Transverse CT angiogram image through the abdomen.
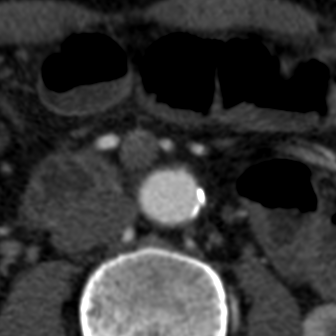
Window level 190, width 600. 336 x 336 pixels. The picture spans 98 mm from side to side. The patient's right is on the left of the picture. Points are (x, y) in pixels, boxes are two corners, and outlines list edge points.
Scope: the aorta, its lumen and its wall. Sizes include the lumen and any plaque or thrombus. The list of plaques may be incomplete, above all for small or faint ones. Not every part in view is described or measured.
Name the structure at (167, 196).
Lumen of the abdominal aorta.
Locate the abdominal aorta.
Outline (163, 171) (184, 171) (201, 183) (205, 207) (191, 221) (161, 221) (144, 208) (142, 187) (151, 176).
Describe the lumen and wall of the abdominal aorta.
Lumen: about 300 HU. Wall calcification: (200, 194), along the left wall.
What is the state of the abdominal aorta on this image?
Single lumen, without aneurysm or stenosis.
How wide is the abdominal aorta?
Short axis about 15 mm (oblique cut).